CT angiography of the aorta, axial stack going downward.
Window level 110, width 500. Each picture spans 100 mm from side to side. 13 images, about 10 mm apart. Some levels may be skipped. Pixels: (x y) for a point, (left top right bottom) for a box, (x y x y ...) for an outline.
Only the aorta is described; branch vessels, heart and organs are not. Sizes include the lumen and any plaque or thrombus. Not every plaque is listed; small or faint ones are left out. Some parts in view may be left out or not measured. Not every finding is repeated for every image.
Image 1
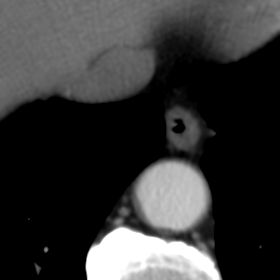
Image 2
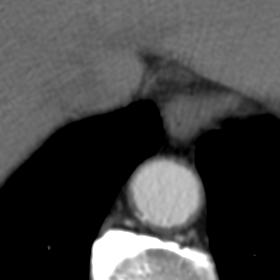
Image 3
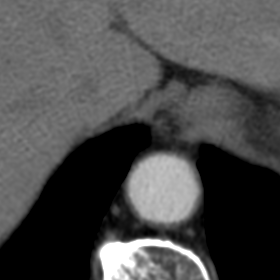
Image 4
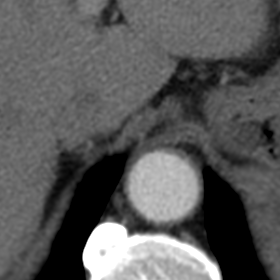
Image 4. Aorta (129 151 197 220): no aneurysm, dissection or stenosis, measuring 25 by 24 mm.
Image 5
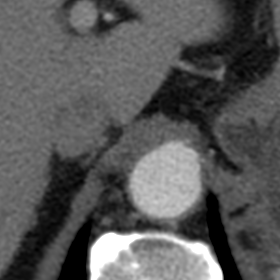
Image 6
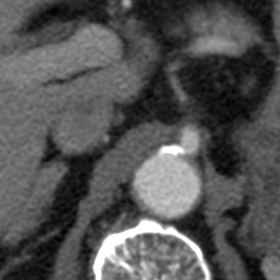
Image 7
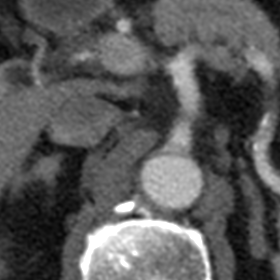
Image 6. Aorta (134 146 199 214): not aneurysmal, dissected or narrowed, about 23 mm across. Calcified plaque: (170 149), along the anterior wall.
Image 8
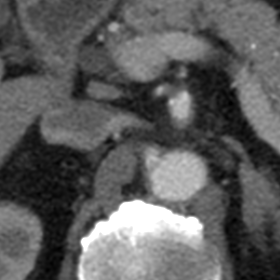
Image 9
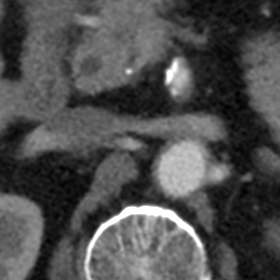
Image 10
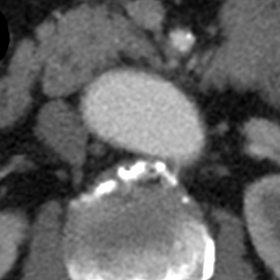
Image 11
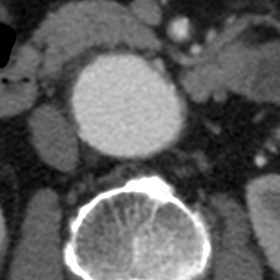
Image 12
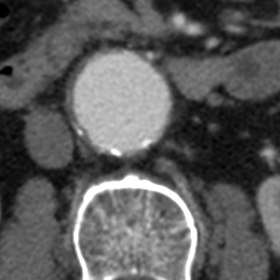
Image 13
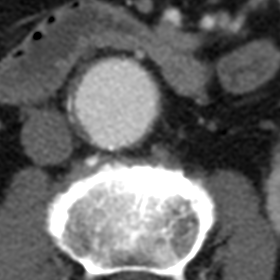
Image 12. Abdominal aorta (74 52 169 154): aneurysmal dilatation, measuring 37 by 34 mm. Calcified plaque: (114 151), along the posterior wall; (145 143), on the left posterior side.
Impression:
Aneurysm of the abdominal aorta, seen from images 10 to 13, widest on image 11 (short axis about 35 mm). Mild dilatation of the aorta, seen on image 5. Aortic wall calcification.